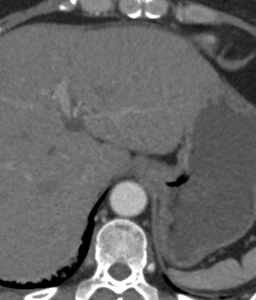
Axial CT angiography image of the chest.
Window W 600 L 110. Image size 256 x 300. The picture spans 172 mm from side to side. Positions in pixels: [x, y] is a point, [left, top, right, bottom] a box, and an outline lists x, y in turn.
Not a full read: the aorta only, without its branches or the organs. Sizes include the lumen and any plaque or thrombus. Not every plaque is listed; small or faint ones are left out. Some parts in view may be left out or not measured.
Findings:
Descending aorta [112, 183, 144, 214]: normal, about 22 mm across.
Summary:
Normal aorta here.